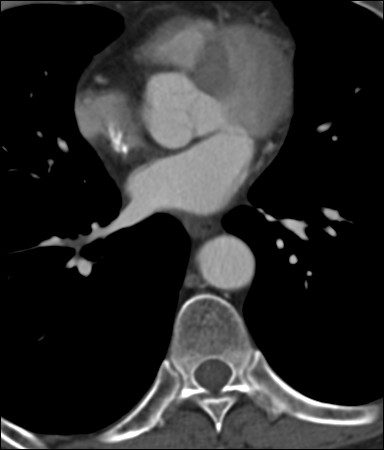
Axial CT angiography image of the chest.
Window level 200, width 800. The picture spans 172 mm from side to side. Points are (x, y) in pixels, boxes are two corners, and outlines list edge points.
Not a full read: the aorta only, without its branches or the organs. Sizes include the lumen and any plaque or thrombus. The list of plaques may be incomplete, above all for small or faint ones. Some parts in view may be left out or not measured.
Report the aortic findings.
Descending thoracic aorta outline (219, 236) (232, 236) (240, 240) (251, 252) (254, 260) (252, 275) (249, 281) (240, 287) (216, 287) (207, 282) (200, 271) (198, 252) (207, 242): single lumen, without aneurysm or stenosis, 26 x 24 mm.